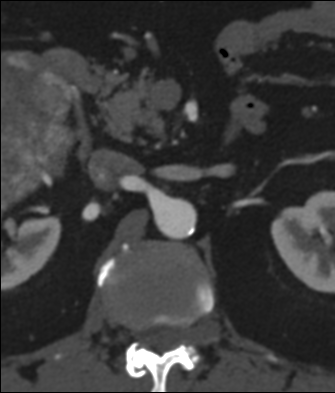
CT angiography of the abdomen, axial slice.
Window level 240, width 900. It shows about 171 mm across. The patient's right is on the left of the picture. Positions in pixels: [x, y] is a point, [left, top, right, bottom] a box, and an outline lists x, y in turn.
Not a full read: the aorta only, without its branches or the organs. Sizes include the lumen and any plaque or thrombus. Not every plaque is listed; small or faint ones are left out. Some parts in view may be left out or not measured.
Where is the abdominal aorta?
Outline [162, 197, 180, 199, 193, 208, 194, 231, 190, 235, 170, 236, 157, 224, 155, 207].
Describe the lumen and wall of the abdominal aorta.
Patent lumen: about 360 HU. Calcified plaque: [191, 231], on the left posterior side.
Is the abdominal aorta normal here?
No aneurysm, dissection or stenosis.
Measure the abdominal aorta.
23 x 19 mm.